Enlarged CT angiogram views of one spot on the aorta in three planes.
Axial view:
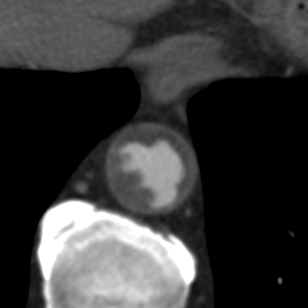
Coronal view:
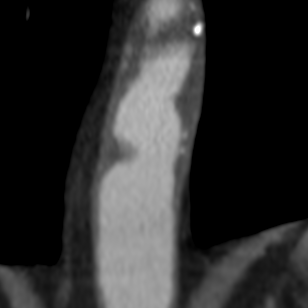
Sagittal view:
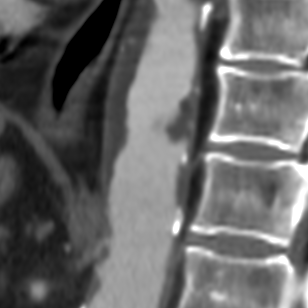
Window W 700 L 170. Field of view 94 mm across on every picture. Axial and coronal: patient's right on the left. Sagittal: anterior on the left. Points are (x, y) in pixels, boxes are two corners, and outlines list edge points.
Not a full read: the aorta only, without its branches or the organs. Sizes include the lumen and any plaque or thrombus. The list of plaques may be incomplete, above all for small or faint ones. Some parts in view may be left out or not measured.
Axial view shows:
Descending aorta (110, 124)-(192, 208): non-enhancing thickening of the wall that narrows the lumen, diameter about 26 mm. Contrast-filled lumen: outline (157, 141) (168, 142) (183, 168) (181, 180) (175, 185) (175, 201) (159, 208) (154, 206) (154, 190) (143, 184) (145, 177) (137, 169) (125, 168) (132, 158) (127, 150) (130, 146) (148, 148), 40% of the cross-section. Wall thickening: (129, 184), around most of the circumference.
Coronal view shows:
Descending aorta (96, 39)-(204, 205): non-enhancing wall thickening beside a narrowed lumen, up to about 26 mm wide on this picture. Contrast-filled lumen: (150, 118). Wall thickening: (135, 58); (187, 100).
Aorta from the descending thoracic part to the diaphragm (96, 206)-(178, 307): not aneurysmal, dissected or narrowed, up to about 23 mm wide on this picture.
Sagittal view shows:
Descending aorta (104, 14)-(211, 181): non-enhancing wall thickening beside a narrowed lumen, greatest width here about 25 mm. Contrast-filled lumen: (163, 76). Wall thickening: (118, 96); (179, 131). Wall calcification: (205, 14).
Aorta from the descending thoracic part to the diaphragm (80, 177)-(184, 307): no aneurysm, dissection or stenosis, greatest width here about 22 mm. Non-calcified wall material: (180, 192). Wall calcification: (176, 227); (177, 221).
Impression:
Non-enhancing wall thickening of the descending aorta. Calcified and non-calcified wall material.